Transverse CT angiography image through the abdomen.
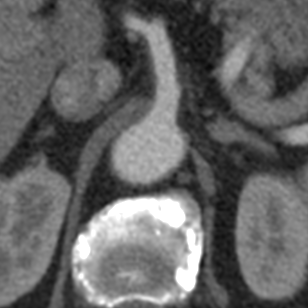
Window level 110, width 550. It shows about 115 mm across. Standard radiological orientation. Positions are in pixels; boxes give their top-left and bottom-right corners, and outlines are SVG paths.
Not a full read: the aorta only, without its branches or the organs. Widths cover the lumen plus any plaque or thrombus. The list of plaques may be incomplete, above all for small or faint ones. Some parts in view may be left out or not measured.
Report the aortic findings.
Abdominal aorta x1=115 y1=117 x2=183 y2=181: single lumen, without aneurysm or stenosis, short axis about 21 mm (oblique cut). Lumen: near 200 HU.